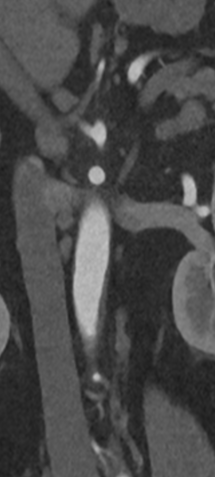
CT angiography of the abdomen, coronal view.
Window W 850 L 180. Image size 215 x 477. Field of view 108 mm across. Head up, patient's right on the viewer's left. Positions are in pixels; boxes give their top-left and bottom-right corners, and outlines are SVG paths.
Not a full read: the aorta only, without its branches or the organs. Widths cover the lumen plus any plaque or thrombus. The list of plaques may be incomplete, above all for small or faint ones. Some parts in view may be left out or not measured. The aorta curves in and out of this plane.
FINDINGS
Abdominal aorta x1=73 y1=202 x2=109 y2=339: not aneurysmal, dissected or narrowed, greatest width here about 16 mm.
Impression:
No aneurysm, dissection or stenosis here.